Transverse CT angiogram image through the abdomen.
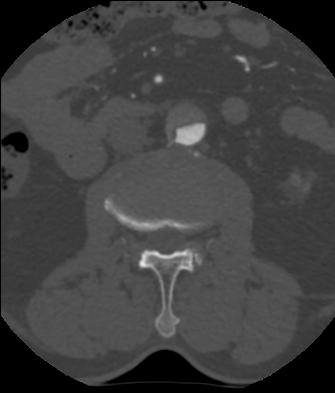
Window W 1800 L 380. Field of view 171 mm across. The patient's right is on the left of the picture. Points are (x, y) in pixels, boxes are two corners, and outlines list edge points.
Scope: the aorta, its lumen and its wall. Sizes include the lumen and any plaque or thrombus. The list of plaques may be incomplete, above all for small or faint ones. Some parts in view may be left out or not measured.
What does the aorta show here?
[{"segment": "abdominal aorta", "location": "outline (179, 105) (201, 106) (209, 117) (209, 127) (205, 135) (194, 148) (189, 150) (178, 148) (166, 131) (168, 115)", "finding": "dissection, with two lumens", "size": "measuring 24 by 22 mm", "true lumen": "outline (193, 123) (205, 125) (205, 132) (201, 139) (187, 146) (176, 142) (174, 140) (176, 129), on the posterior side, about 700 HU", "false lumen": "outline (179, 105) (201, 106) (209, 117) (209, 125) (206, 126) (203, 122) (193, 122) (178, 126) (175, 129) (175, 137) (170, 138) (166, 131) (166, 120) (169, 113), along the anterior wall, about 110 HU"}]